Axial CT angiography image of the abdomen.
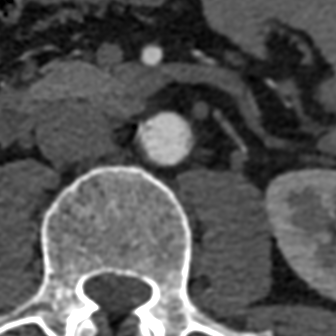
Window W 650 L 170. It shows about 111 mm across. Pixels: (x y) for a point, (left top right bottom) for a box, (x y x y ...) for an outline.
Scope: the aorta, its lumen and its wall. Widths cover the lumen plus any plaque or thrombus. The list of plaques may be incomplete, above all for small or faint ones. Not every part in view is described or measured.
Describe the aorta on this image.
Abdominal aorta outline (160 113 179 117 188 128 188 152 175 163 154 160 138 140 138 127): no aneurysm, dissection or stenosis, 18 x 16 mm.